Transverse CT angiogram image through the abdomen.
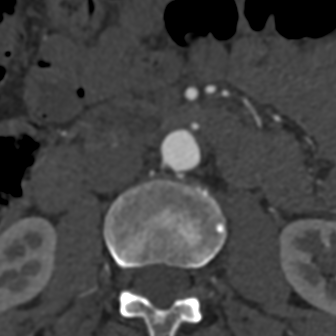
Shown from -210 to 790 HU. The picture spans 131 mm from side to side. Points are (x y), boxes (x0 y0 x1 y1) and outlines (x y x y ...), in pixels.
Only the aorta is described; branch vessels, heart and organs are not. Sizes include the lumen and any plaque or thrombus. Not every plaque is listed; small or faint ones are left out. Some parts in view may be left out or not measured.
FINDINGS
Abdominal aorta outline (179 129 185 129 194 138 200 151 200 160 187 170 174 170 163 161 161 152 164 138): not aneurysmal, dissected or narrowed, measuring 17 by 15 mm.
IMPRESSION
No aneurysm, dissection or stenosis here.